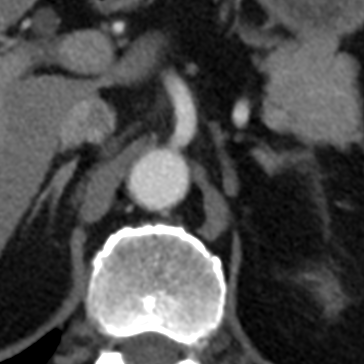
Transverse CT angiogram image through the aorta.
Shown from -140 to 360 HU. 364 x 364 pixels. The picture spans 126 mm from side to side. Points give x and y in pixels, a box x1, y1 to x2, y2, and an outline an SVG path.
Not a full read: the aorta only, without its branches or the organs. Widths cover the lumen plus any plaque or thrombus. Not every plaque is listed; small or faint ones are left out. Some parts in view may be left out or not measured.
Findings:
Aorta x1=130 y1=150 x2=187 y2=209: single lumen, without aneurysm or stenosis, 21 x 19 mm.
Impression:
No aneurysm, dissection or stenosis here.